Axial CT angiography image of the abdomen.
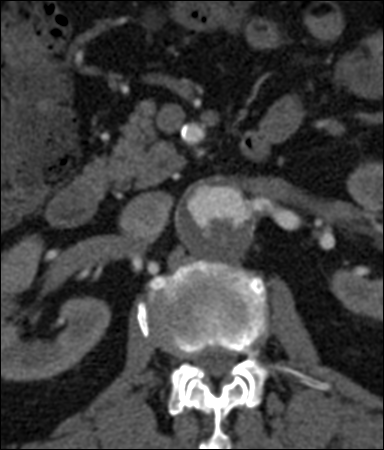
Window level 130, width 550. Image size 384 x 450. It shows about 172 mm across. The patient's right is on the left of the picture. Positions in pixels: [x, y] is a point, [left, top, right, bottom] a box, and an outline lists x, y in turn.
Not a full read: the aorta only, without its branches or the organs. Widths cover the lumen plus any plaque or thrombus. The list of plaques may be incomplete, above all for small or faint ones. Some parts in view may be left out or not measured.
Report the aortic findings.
Abdominal aorta: [176, 174, 254, 258]
- finding: aneurysmal
- size: diameter about 36 mm
- patent lumen: outline [203, 186, 233, 188, 239, 192, 243, 204, 249, 209, 248, 218, 234, 224, 232, 217, 219, 218, 218, 214, 210, 218, 207, 224, 198, 224, 188, 208, 188, 201, 198, 188], on the anterior side, about 200 HU
- non-calcified plaque or thrombus: [222, 239], on the posterior side; [223, 183], on the anterior side; [246, 199], on the left anterior side